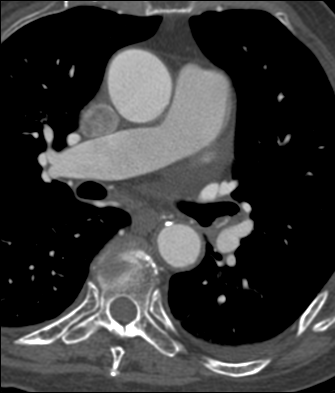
CT angiography of the chest, axial slice.
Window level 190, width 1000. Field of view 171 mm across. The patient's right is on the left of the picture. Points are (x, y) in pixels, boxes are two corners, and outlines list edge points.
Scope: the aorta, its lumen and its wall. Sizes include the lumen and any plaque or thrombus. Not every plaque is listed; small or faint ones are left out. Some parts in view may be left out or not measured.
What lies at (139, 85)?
Patent lumen of the proximal ascending aorta.
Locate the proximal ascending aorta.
(107, 48)-(172, 122).
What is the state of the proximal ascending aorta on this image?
Slightly wide (borderline), with no dissection or stenosis.
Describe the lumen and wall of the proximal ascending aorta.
Patent lumen: near 390 HU.
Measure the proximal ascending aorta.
Measuring 39 by 33 mm.
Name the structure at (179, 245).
Patent lumen of the descending aorta.
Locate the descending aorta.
(157, 221)-(201, 266).
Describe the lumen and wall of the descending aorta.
Patent lumen: near 380 HU. Wall calcification: (168, 223), on the right anterior side.
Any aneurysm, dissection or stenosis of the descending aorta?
Single lumen, without aneurysm or stenosis.
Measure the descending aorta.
Measuring 25 by 22 mm.